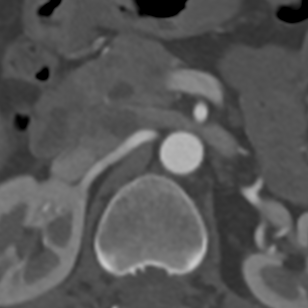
CT angiography of the abdomen, axial slice.
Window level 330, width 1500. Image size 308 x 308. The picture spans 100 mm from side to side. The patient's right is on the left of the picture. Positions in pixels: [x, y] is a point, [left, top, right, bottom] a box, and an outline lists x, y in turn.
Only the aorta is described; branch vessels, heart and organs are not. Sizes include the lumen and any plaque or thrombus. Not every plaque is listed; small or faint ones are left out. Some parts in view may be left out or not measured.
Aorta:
Abdominal aorta outline [172, 133, 191, 133, 202, 144, 202, 160, 187, 173, 170, 171, 159, 158, 161, 144]: normal, measuring 15 by 13 mm.
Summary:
Normal aorta here.